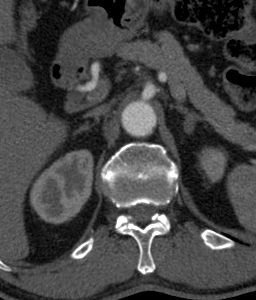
Axial CT angiography image of the aorta.
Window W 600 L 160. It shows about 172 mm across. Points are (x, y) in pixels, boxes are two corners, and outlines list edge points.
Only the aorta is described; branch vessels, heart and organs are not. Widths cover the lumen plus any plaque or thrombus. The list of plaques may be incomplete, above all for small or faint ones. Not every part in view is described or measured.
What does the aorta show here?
Aorta (123, 102)-(155, 135): no aneurysm, dissection or stenosis, 24 x 22 mm. Lumen: near 260 HU.